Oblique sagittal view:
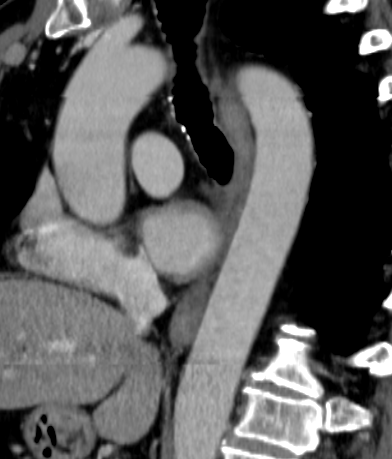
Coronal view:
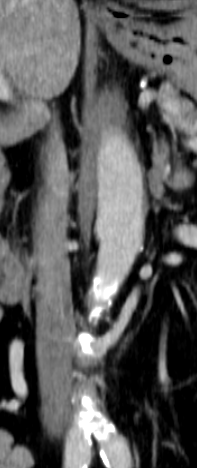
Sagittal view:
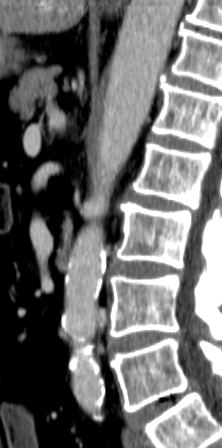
CT of the aorta, lengthwise reformats of the chest and abdomen.
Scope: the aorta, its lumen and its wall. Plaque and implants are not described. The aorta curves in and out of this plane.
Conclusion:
Venous phase. The aortic blood measures about 180 HU. No significant aortic disease.